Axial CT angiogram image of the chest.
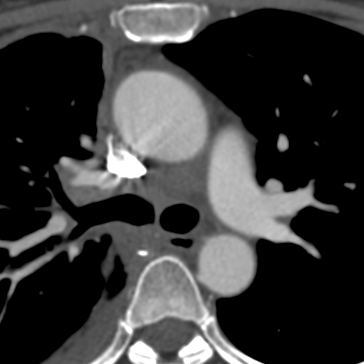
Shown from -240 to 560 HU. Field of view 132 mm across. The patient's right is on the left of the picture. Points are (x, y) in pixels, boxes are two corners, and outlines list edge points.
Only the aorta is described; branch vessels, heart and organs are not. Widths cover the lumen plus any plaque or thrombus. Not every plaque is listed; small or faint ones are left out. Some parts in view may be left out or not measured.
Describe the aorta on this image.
Ascending aorta (113, 72)-(204, 159): not aneurysmal, dissected or narrowed, about 30 mm wide, cut at a slant.
Descending aorta (200, 236)-(252, 292): unremarkable, diameter about 20 mm.